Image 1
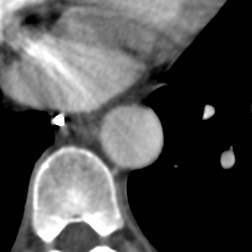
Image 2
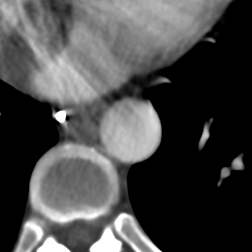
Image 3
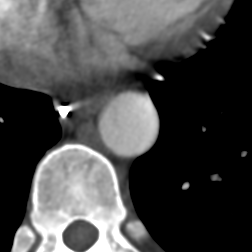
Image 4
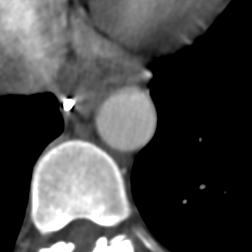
Axial CT angiography series of the aorta from top to bottom.
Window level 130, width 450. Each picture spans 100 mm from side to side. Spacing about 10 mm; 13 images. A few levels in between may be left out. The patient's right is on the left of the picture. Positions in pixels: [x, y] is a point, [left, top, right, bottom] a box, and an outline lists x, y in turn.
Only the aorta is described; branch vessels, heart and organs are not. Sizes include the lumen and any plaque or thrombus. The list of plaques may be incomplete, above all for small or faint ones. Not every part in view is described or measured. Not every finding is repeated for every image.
Image 1. Descending aorta [101, 107, 162, 166]: no aneurysm, dissection or stenosis, diameter about 24 mm.
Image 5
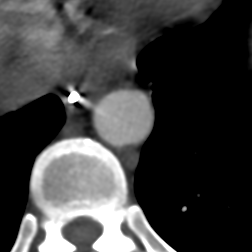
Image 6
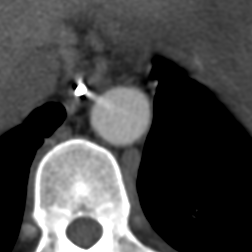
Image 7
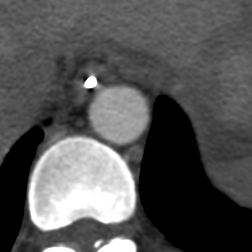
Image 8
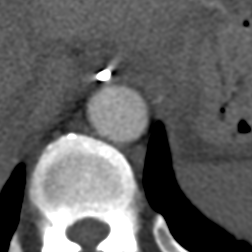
Image 8. Aorta [91, 87, 144, 140]: not aneurysmal, dissected or narrowed, diameter about 22 mm.
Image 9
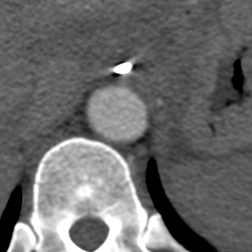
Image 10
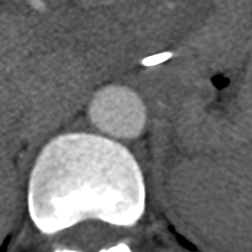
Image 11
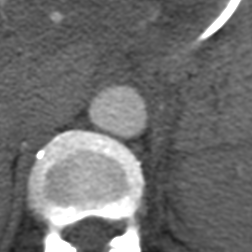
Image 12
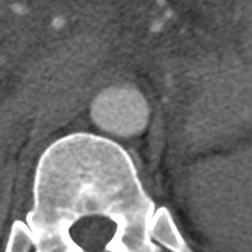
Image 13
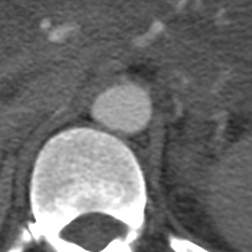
Image 12. Aorta [92, 89, 147, 135]: no aneurysm, dissection or stenosis, 23 x 19 mm.
IMPRESSION
No aneurysm, dissection or stenosis on these images.